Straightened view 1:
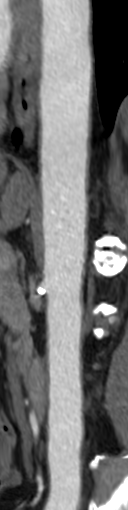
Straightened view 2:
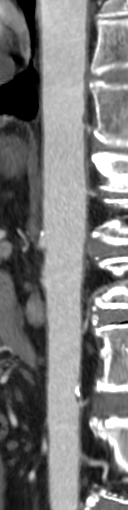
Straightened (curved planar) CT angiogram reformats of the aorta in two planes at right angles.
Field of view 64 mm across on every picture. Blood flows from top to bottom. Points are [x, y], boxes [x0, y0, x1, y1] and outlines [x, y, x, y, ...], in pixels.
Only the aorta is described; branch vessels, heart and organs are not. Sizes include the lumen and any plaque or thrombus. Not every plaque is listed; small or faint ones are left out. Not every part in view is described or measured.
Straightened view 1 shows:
Aorta from the descending thoracic part to the abdominal part [36, 0, 93, 509]: not aneurysmal, dissected or narrowed, greatest width here about 26 mm. Calcified plaque: [41, 290].
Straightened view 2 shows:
Aorta from the descending thoracic part to the abdominal part [37, 0, 90, 509]: not aneurysmal, dissected or narrowed, greatest width here about 24 mm. Non-calcified wall material: [86, 165]. Calcified plaque: [42, 233]; [77, 391].
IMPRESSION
No aneurysm, dissection or stenosis here. Atherosclerosis, with calcified and non-calcified wall material.